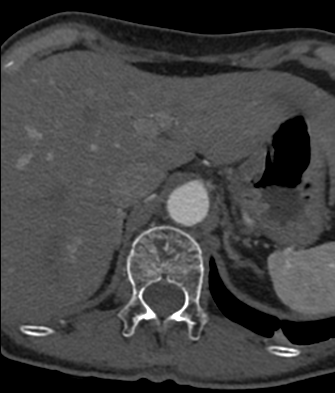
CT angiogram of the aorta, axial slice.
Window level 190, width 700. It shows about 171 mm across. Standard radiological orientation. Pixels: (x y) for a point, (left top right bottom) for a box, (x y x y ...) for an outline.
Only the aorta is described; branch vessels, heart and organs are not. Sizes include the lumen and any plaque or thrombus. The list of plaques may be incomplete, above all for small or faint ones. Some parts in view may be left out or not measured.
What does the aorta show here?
Aorta (166 179 209 226): single lumen, without aneurysm or stenosis, diameter about 23 mm.